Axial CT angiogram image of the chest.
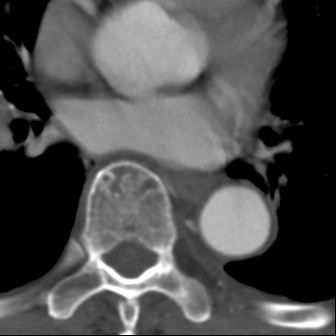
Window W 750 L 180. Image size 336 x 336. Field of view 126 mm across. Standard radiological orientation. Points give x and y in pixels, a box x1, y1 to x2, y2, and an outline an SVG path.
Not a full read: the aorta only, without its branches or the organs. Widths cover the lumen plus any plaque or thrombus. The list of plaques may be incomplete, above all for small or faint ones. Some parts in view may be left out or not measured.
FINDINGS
Descending thoracic aorta x1=199 y1=186 x2=269 y2=255: single lumen, without aneurysm or stenosis, diameter about 26 mm.
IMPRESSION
No aneurysm, dissection or stenosis here.